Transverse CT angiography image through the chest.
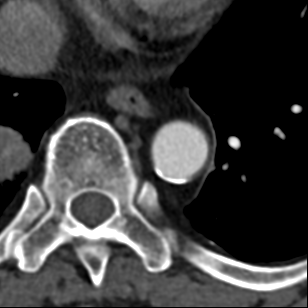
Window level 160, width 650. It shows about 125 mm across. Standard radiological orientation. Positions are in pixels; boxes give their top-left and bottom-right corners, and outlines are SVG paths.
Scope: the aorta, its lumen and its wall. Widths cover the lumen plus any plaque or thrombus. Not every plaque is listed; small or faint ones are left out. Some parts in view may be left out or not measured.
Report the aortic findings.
[{"segment": "descending aorta", "location": "x1=143 y1=115 x2=216 y2=188", "finding": "no aneurysm, dissection or stenosis", "size": "about 30 mm across", "contrast-filled lumen": "(x=179, y=150)", "calcified plaque": "(x=179, y=181), on the right posterior side"}]